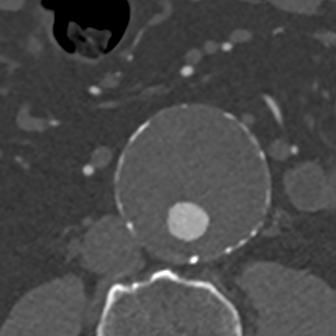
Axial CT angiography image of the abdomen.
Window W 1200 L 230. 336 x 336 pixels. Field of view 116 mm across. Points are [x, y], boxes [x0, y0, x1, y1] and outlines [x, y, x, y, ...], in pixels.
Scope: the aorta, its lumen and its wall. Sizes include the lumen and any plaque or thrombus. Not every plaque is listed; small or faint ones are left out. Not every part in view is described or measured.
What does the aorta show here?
Abdominal aorta [113, 107, 269, 261]: aneurysmal, about 53 mm across. Patent lumen: outline [183, 202, 201, 208, 207, 216, 205, 230, 189, 240, 179, 238, 169, 230, 169, 210], on the posterior side, about 410 HU. Non-calcified wall material: outline [185, 107, 205, 108, 234, 119, 251, 134, 266, 177, 259, 217, 239, 240, 212, 254, 181, 255, 158, 248, 134, 228, 119, 193, 123, 158, 134, 135, 152, 121], about 40 HU. Wall calcification: [194, 259], on the posterior side.